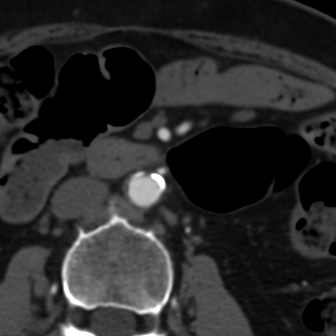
Axial CT angiography image of the abdomen.
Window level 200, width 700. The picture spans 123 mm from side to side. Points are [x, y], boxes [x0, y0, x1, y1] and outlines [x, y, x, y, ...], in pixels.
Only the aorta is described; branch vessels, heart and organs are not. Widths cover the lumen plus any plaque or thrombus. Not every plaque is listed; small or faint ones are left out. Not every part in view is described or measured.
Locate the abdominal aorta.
[127, 172, 165, 206].
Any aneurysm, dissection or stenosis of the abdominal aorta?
Not aneurysmal, dissected or narrowed.
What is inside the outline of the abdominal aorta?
Patent lumen: about 360 HU. Wall calcification: [159, 179], along the left anterior wall.
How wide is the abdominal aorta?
15 x 13 mm.